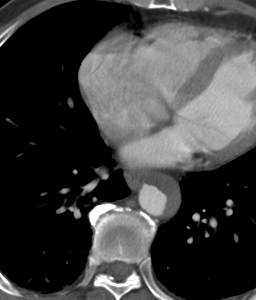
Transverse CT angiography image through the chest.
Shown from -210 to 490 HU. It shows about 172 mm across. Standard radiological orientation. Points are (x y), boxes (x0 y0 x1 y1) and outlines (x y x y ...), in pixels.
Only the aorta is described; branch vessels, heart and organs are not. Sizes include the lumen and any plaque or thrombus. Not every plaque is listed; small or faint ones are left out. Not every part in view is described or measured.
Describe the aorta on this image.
Descending thoracic aorta: (138 173 179 217)
- finding: non-enhancing wall thickening beside a narrowed lumen
- size: diameter about 29 mm
- lumen: outline (144 184 155 187 165 196 164 207 160 214 154 215 141 205 139 197), along the right posterior wall, taking 40% of the vessel's area
- wall thickening: (165 184), on the left anterior side